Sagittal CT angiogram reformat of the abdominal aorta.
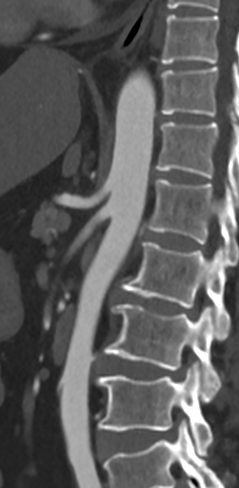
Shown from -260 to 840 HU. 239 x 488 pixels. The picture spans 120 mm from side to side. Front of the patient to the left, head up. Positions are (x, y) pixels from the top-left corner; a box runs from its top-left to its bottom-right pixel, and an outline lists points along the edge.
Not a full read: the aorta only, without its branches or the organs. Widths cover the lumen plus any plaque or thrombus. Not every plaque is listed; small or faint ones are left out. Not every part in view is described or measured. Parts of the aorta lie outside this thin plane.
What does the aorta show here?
Aorta from the diaphragm to the abdominal part outline (132, 74) (145, 74) (155, 95) (145, 203) (139, 229) (109, 283) (93, 333) (87, 406) (94, 465) (72, 465) (60, 417) (61, 376) (80, 289) (110, 222) (101, 215) (107, 201) (101, 186) (111, 167) (119, 92): normal, up to about 21 mm wide on this picture.